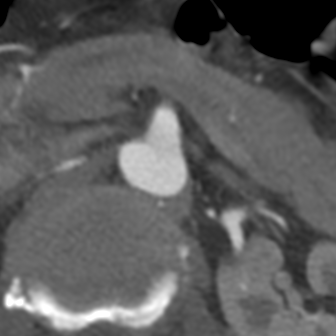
Axial CT angiogram image of the abdomen.
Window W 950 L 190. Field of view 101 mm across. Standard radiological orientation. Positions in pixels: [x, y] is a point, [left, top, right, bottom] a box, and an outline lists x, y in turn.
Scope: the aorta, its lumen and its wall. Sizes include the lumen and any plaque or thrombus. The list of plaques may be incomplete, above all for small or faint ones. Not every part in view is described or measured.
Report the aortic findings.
Abdominal aorta: [119, 139, 187, 195]
- finding: single lumen, without aneurysm or stenosis
- size: about 17 mm wide, cut at a slant